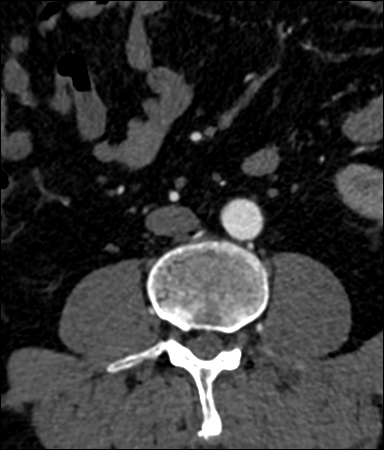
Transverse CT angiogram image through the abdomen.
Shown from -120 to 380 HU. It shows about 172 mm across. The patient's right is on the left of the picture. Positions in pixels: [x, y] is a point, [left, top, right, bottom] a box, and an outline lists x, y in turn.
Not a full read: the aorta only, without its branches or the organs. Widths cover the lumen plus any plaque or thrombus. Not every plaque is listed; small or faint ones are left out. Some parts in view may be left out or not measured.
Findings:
Abdominal aorta outline [234, 200, 245, 200, 257, 207, 260, 228, 254, 236, 233, 236, 224, 226, 221, 211]: single lumen, without aneurysm or stenosis, measuring 18 by 17 mm.
IMPRESSION
No aneurysm, dissection or stenosis here.